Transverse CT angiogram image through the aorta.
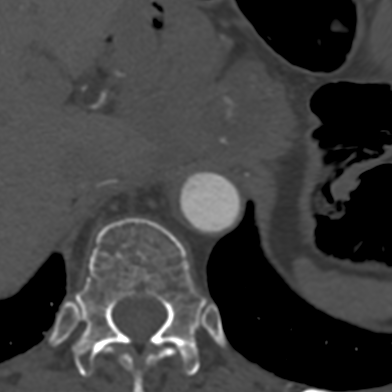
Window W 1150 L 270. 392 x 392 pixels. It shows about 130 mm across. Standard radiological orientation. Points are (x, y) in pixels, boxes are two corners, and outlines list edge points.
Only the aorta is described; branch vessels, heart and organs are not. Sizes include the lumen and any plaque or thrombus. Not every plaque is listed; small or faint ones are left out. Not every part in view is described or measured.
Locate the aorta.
(181, 174)-(237, 230).
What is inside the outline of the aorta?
Contrast-filled lumen: near 420 HU.
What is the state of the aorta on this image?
No aneurysm, dissection or stenosis.
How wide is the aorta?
20 x 18 mm.